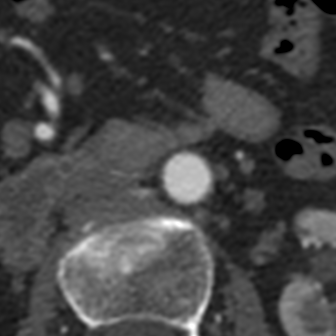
CT angiogram of the abdomen, axial slice.
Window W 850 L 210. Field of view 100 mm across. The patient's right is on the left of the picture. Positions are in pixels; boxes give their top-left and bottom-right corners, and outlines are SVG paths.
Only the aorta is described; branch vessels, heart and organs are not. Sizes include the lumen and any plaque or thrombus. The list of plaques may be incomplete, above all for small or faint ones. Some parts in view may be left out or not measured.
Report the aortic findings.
Abdominal aorta: x1=165 y1=156 x2=209 y2=200
- finding: not aneurysmal, dissected or narrowed
- size: about 14 mm across
- contrast-filled lumen: near 420 HU